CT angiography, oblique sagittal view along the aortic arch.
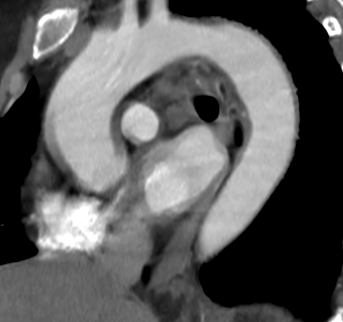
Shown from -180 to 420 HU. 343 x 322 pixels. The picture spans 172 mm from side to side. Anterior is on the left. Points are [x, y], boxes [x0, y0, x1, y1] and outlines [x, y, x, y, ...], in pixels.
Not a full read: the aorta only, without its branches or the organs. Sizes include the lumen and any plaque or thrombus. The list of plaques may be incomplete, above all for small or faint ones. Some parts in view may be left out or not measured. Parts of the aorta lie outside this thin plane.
Aorta:
Aorta from the ascending part to the descending thoracic part outline [151, 17, 250, 32, 269, 47, 291, 82, 300, 129, 294, 148, 241, 230, 210, 253, 200, 240, 203, 225, 252, 133, 248, 107, 216, 61, 203, 61, 208, 57, 200, 53, 174, 58, 122, 94, 109, 121, 123, 149, 120, 178, 67, 178, 49, 141, 47, 110, 65, 67, 94, 34]: single lumen, without aneurysm or stenosis, greatest width here about 31 mm. Non-calcified plaque or thrombus: [297, 128], near 40 HU.
Impression:
No aneurysm, dissection or stenosis here. Atherosclerosis, with non-calcified plaque or thrombus.